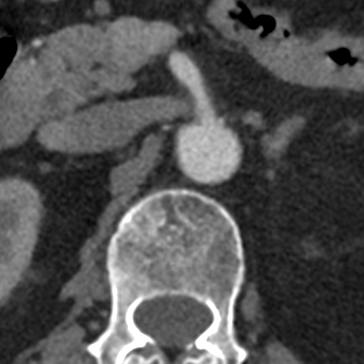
Transverse CT angiography image through the abdomen.
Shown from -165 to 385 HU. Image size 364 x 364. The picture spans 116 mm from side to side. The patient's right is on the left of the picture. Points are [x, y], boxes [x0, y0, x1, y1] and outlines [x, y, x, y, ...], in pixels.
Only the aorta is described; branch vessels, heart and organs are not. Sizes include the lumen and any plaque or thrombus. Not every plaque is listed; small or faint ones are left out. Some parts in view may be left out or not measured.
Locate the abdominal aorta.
[180, 122, 238, 180].
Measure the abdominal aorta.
About 19 mm across.
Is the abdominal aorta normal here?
Single lumen, without aneurysm or stenosis.
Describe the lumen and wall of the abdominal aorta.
Lumen: near 230 HU.